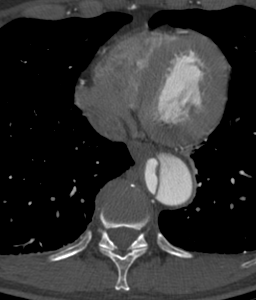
CT angiogram of the chest, axial slice.
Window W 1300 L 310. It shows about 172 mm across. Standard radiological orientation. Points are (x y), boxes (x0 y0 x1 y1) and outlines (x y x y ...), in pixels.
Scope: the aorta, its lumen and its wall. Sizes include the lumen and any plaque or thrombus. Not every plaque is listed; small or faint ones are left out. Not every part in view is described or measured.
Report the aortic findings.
Descending aorta: (144 153 192 205)
- finding: dissection
- size: short axis about 30 mm (oblique cut)
- true lumen: outline (149 158 156 158 158 161 155 173 154 194 148 190 144 180 144 167), on the right side
- false lumen: (176 190), near 600 HU